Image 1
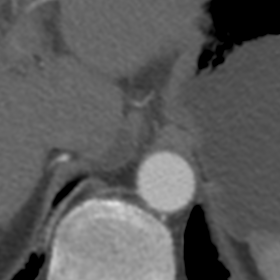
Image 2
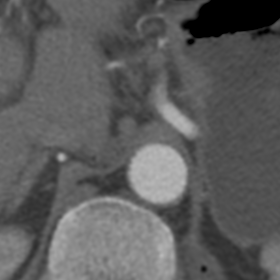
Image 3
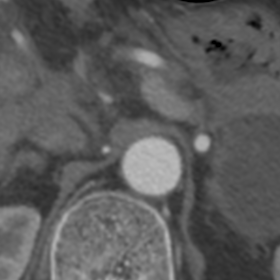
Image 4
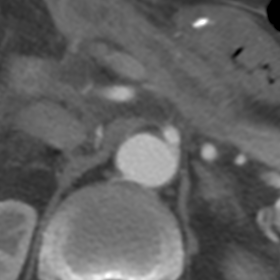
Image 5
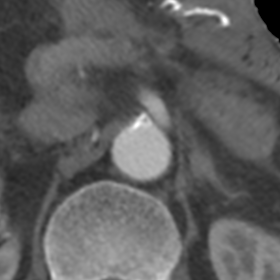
Axial CT angiogram series of the aorta from top to bottom.
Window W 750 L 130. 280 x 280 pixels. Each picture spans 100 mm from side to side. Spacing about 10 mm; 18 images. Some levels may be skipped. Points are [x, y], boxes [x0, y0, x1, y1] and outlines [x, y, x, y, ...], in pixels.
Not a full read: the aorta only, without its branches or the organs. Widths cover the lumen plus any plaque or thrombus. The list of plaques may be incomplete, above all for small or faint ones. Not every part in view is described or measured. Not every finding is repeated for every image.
Image 5. Abdominal aorta [115, 119, 168, 177]: no aneurysm, dissection or stenosis, about 20 mm across. Wall calcification: [137, 124], on the anterior side.
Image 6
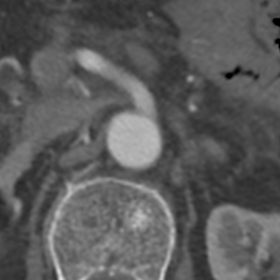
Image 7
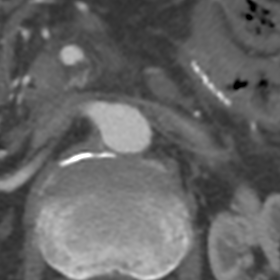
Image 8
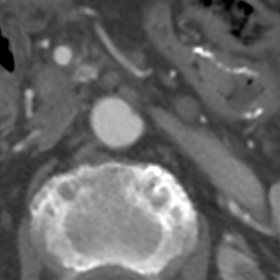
Image 8. Abdominal aorta [92, 99, 140, 145]: no aneurysm, dissection or stenosis, 18 x 15 mm.
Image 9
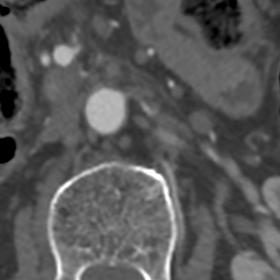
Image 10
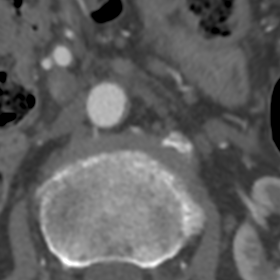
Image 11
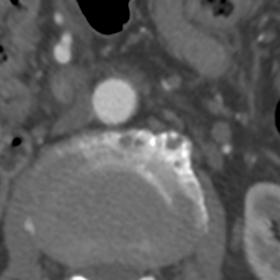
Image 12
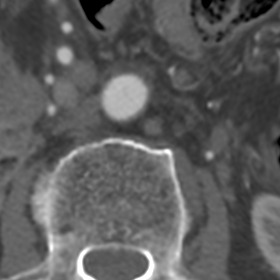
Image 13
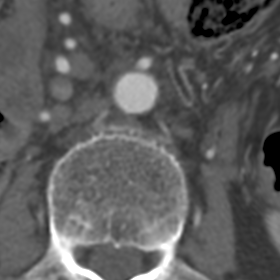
Image 11. Abdominal aorta [94, 80, 132, 122]: not aneurysmal, dissected or narrowed, 16 x 14 mm.
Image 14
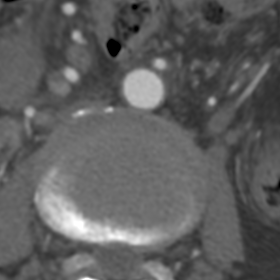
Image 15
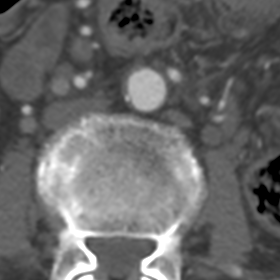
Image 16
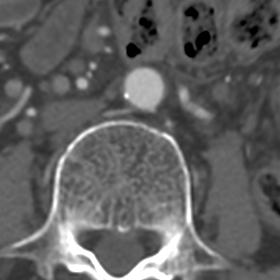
Image 14. Abdominal aorta [124, 71, 161, 107]: not aneurysmal, dissected or narrowed, measuring 14 by 13 mm.
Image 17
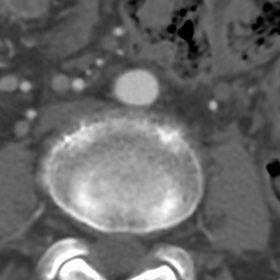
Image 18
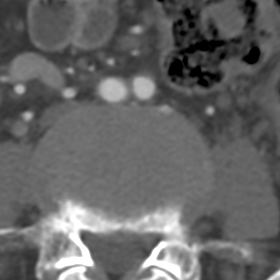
Image 17. Abdominal aorta [117, 71, 155, 103]: no aneurysm, dissection or stenosis, 14 x 12 mm.
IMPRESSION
No aneurysm, dissection or stenosis on these images. Atherosclerosis, with calcified plaque.